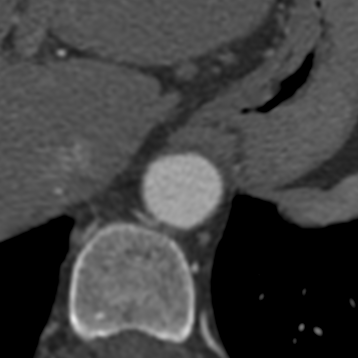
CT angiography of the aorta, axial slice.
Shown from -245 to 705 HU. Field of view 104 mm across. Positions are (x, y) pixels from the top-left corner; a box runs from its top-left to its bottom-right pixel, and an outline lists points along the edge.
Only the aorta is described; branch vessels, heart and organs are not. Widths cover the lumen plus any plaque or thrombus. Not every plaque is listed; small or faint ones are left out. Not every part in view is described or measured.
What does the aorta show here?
Aorta (147, 157)-(218, 225): single lumen, without aneurysm or stenosis, diameter about 21 mm.